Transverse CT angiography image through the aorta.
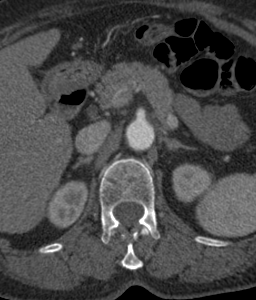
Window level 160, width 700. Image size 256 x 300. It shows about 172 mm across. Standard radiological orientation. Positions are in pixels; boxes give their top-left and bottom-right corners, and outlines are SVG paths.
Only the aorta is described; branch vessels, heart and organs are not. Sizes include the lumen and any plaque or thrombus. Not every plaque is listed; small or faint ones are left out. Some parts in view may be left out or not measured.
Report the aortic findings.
Aorta: outline M135 120H145L153 129V139L146 148L136 149L129 144L127 128Z
- finding: not aneurysmal, dissected or narrowed
- size: diameter about 19 mm